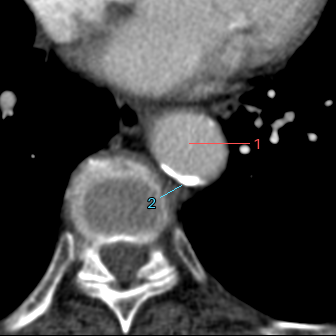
Axial CT angiogram image of the chest.
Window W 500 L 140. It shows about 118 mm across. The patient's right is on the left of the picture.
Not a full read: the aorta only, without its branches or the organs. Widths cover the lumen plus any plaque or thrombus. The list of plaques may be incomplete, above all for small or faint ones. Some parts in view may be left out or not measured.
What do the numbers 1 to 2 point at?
1. Patent lumen of the descending aorta.
2. Calcified plaque in the descending aorta.
No aneurysm, dissection or stenosis here. Atherosclerosis, with aortic wall calcification.